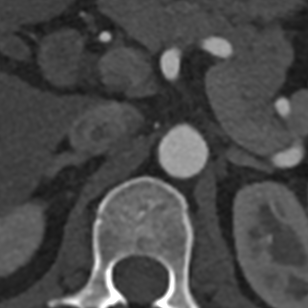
Axial CT angiogram image of the abdomen.
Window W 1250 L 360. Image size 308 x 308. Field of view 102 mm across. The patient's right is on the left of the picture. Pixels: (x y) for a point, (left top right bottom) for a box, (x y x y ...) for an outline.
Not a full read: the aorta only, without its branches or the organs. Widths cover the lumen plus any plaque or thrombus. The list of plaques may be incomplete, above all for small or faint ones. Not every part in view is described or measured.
Aorta:
Abdominal aorta (161 129 205 174): normal, about 15 mm across. Contrast-filled lumen: near 500 HU.
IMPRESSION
Normal aorta here.